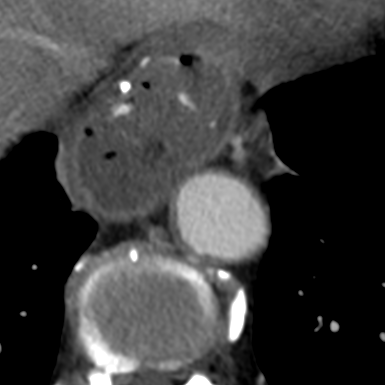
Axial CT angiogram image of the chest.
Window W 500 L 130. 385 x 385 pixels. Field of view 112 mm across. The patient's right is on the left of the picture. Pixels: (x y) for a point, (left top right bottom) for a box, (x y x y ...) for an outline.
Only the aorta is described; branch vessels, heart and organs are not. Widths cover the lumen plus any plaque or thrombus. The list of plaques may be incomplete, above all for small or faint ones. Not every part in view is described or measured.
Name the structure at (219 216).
Patent lumen of the descending thoracic aorta.
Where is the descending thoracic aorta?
(170 172 266 263).
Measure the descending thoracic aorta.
About 25 mm wide, cut at a slant.
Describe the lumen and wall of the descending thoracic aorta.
Patent lumen: near 230 HU.
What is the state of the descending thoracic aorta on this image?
No aneurysm, dissection or stenosis.